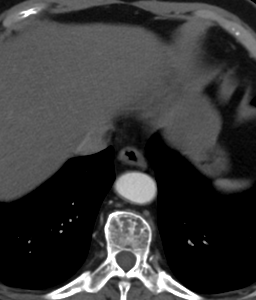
Axial CT angiography image of the chest.
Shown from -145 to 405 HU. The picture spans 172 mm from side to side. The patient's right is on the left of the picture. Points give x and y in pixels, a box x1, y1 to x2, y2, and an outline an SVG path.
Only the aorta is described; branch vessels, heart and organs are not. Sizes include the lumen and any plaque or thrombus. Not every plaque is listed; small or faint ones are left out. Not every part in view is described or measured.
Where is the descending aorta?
Outline M127 173H141L148 176L154 182L155 186L153 197L145 202H135L120 194L116 189V182L122 175Z.
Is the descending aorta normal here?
Not aneurysmal, dissected or narrowed.
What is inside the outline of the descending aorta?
Contrast-filled lumen: about 260 HU.
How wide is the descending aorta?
About 20 mm wide, cut at a slant.